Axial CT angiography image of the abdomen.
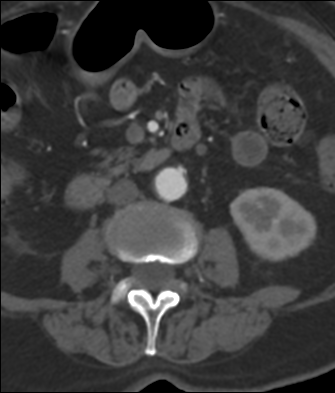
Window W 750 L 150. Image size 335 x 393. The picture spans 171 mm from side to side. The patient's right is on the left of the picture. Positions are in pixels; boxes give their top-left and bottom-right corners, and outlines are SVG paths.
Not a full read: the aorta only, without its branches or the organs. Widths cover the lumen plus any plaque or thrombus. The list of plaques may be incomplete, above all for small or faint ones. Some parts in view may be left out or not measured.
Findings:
Abdominal aorta outline M164 169H177L182 173L185 189L177 198L166 199L157 190L156 177Z: no aneurysm, dissection or stenosis, 16 x 15 mm.
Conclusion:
No aneurysm, dissection or stenosis here.